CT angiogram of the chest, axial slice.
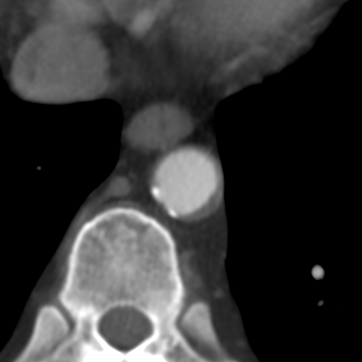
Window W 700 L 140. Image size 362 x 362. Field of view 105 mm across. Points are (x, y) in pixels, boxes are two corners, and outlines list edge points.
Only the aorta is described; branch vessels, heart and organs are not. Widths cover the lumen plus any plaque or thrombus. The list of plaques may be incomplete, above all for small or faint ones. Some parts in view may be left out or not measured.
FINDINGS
Descending aorta (151, 145)-(221, 217): not aneurysmal, dissected or narrowed, measuring 22 by 21 mm. Lumen: outline (184, 149) (205, 154) (214, 163) (217, 186) (202, 206) (179, 215) (173, 206) (162, 203) (156, 170) (170, 154), about 290 HU. Wall calcification: (156, 191), along the right posterior wall.
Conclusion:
No aneurysm, dissection or stenosis here. Atherosclerosis, with aortic wall calcification.